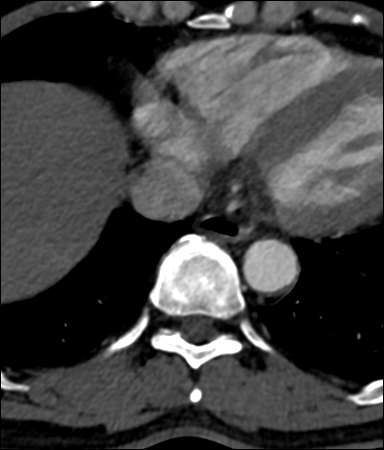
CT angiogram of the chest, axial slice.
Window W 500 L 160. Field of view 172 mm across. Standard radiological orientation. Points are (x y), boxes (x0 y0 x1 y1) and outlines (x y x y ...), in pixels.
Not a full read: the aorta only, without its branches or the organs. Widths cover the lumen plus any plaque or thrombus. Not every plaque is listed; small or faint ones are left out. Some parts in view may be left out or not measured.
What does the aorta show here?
Descending aorta outline (258 242 277 242 294 256 296 275 281 293 260 293 246 279 246 255): not aneurysmal, dissected or narrowed, 25 x 23 mm. Lumen: about 250 HU.